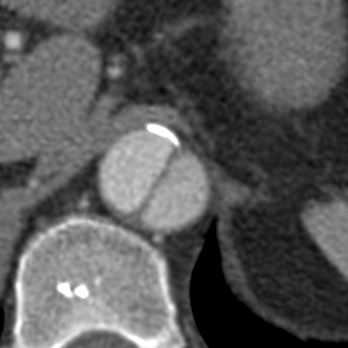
Axial CT angiogram image of the aorta.
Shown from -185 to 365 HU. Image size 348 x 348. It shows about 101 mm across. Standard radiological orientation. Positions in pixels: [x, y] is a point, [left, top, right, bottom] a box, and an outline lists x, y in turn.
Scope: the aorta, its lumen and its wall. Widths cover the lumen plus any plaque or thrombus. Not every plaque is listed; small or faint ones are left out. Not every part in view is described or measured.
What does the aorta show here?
Aorta: [101, 124, 204, 226]
- finding: dissection, with two lumens
- size: diameter about 30 mm
- true lumen: outline [136, 131, 146, 140, 162, 140, 171, 150, 149, 193, 136, 208, 126, 211, 106, 198, 101, 166, 108, 152, 125, 135], along the right anterior wall, near 200 HU
- false lumen: outline [182, 158, 194, 158, 204, 175, 204, 184, 199, 186, 204, 191, 201, 208, 176, 226, 152, 226, 143, 219, 150, 200, 154, 191, 170, 178, 173, 163], along the left posterior wall, about 170 HU
- non-calcified plaque or thrombus: outline [145, 198, 149, 199, 149, 207, 142, 224, 118, 215, 119, 211, 136, 209], on the right posterior side; outline [172, 150, 179, 158, 169, 168, 169, 178, 158, 184, 156, 178], on the left anterior side
- calcified plaque: [157, 129], along the anterior wall